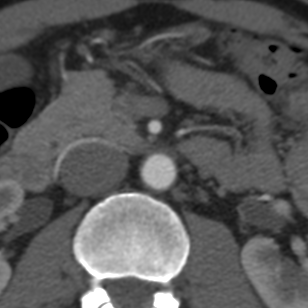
Axial CT angiography image of the abdomen.
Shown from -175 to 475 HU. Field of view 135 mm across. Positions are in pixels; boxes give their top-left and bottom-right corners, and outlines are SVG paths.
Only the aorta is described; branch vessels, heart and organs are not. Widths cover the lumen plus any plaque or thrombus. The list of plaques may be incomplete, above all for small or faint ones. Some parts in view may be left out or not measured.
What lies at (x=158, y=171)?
Lumen of the abdominal aorta.
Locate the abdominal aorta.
Outline M157 151L169 154L176 162V182L165 191L151 190L143 184L139 176V166L143 158Z.
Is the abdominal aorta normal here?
Single lumen, without aneurysm or stenosis.
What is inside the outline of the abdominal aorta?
Lumen: outline M154 154L168 157L174 166V178L165 187L155 188L143 179V165L148 157Z, about 280 HU.
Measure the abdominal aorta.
Diameter about 18 mm.